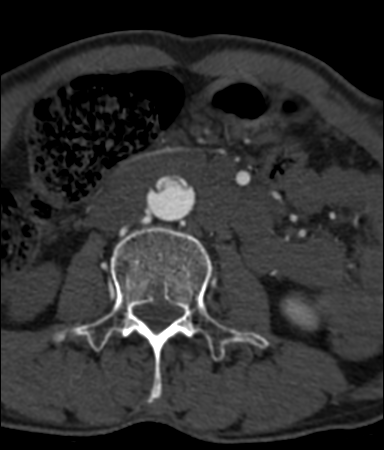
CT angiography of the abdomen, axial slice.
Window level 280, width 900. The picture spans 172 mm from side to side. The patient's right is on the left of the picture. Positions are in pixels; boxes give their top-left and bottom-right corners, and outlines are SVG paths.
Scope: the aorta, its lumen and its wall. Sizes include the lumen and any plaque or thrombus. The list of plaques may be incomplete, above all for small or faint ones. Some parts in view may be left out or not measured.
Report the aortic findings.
Abdominal aorta: x1=147 y1=177 x2=194 y2=219
- finding: dissection, with two lumens
- size: diameter about 20 mm
- true lumen: (x=162, y=181), on the right anterior side, about 390 HU
- false lumen: (x=173, y=202), near 490 HU